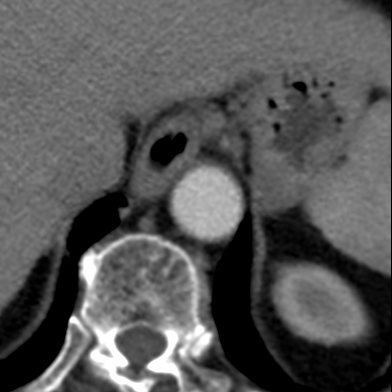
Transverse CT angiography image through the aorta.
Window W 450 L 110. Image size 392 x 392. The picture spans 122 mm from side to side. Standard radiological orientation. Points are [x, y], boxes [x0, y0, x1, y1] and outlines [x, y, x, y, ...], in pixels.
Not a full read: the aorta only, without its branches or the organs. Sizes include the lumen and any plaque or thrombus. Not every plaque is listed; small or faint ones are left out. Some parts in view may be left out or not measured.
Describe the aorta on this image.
Aorta outline [199, 168, 219, 171, 238, 195, 238, 219, 223, 234, 198, 236, 174, 212, 174, 191]: no aneurysm, dissection or stenosis, about 21 mm across.